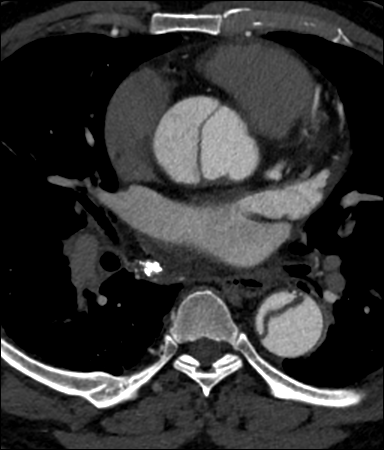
CT angiography of the chest, axial slice.
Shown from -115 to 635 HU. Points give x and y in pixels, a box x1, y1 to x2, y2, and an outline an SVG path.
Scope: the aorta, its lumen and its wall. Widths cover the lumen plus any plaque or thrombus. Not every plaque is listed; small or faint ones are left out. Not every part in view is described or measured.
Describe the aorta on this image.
[{"segment": "proximal ascending aorta", "location": "x1=153 y1=96 x2=257 y2=183", "finding": "dissection", "true lumen": "outline M217 101L222 106L234 111L246 123L248 135L255 142L257 163L252 167V172L242 179H231L227 173L215 179H207L198 168L195 156L198 129L210 108Z, on the left side", "false lumen": "(x=175, y=139), along the right wall, near 350 HU"},
{"segment": "descending thoracic aorta", "location": "x1=255 y1=290 x2=330 y2=356", "finding": "dissected, with a true and a false lumen", "true lumen": "(x=277, y=301), on the right anterior side, near 390 HU", "false lumen": "outline M305 296L313 300L320 309L323 320L321 334L310 350L297 356H279L261 342L267 335L269 319L302 303Z, near 380 HU", "non-calcified wall material": "outline M311 294L323 300L326 305L330 316L326 326L323 323L321 309L309 296Z, on the left anterior side"}]
Stanford type A dissection, since it involves the ascending aorta.